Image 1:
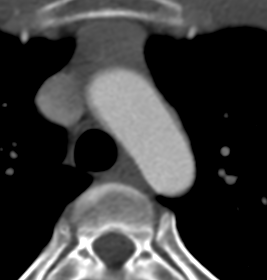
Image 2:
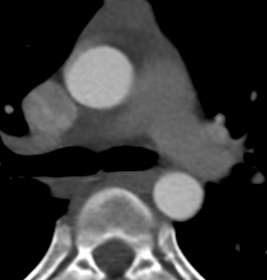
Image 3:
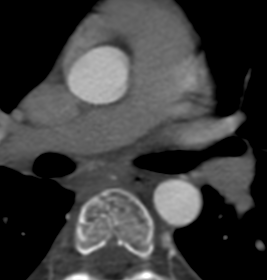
CT angiogram of the aorta, axial stack going downward.
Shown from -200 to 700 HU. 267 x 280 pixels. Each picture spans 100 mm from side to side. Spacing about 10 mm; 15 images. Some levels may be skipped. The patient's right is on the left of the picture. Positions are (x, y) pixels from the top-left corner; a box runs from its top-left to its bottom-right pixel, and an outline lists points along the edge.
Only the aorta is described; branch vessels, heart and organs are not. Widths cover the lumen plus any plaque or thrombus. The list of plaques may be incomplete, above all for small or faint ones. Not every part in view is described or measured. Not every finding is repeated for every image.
Image 2. Ascending aorta outline (90, 47) (116, 49) (132, 65) (132, 92) (121, 103) (108, 109) (88, 107) (77, 101) (67, 87) (65, 70) (81, 52): unremarkable, measuring 26 by 23 mm. Descending thoracic aorta outline (171, 172) (191, 176) (202, 191) (198, 207) (185, 218) (171, 218) (154, 201) (154, 185): unremarkable, 18 x 17 mm.
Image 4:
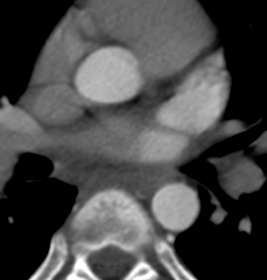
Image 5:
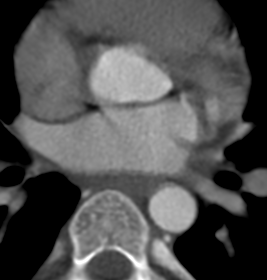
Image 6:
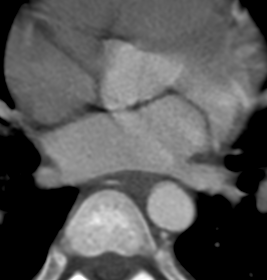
Image 6. Descending thoracic aorta outline (160, 183) (173, 183) (189, 197) (193, 215) (183, 229) (160, 227) (149, 216) (149, 196): normal, measuring 19 by 16 mm.
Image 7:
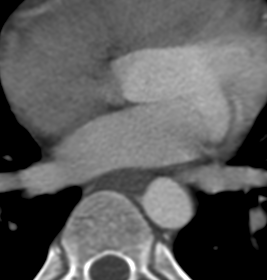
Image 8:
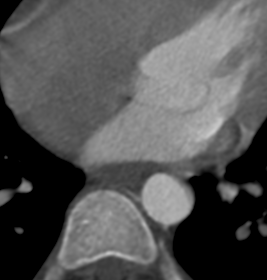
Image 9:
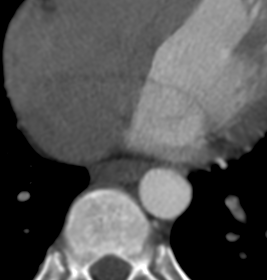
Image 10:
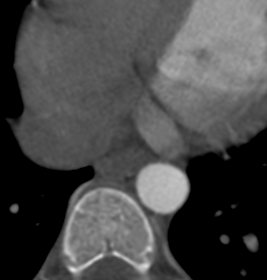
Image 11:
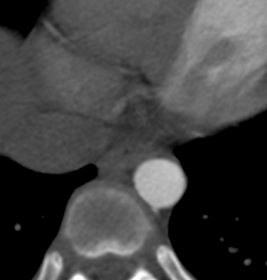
Image 8. Descending thoracic aorta outline (155, 174) (171, 176) (191, 196) (189, 212) (178, 221) (162, 223) (155, 220) (142, 203) (144, 185): normal, 20 x 16 mm.
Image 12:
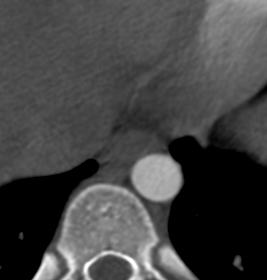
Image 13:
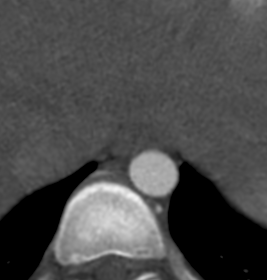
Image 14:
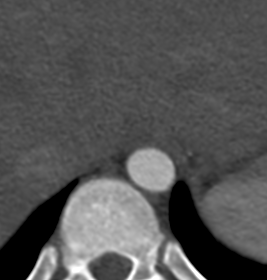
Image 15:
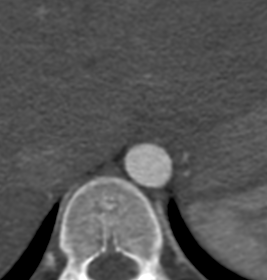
Image 13. Aorta outline (142, 153) (163, 154) (175, 166) (177, 179) (163, 195) (144, 193) (131, 180) (131, 162): unremarkable, measuring 18 by 16 mm.
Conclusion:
Normal aorta on these images.